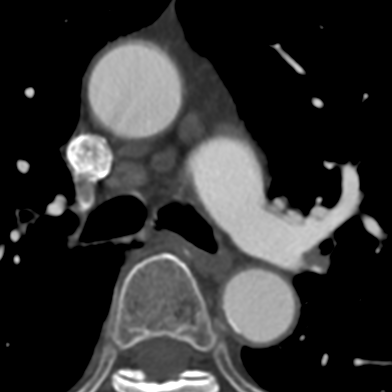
Axial CT angiogram image of the chest.
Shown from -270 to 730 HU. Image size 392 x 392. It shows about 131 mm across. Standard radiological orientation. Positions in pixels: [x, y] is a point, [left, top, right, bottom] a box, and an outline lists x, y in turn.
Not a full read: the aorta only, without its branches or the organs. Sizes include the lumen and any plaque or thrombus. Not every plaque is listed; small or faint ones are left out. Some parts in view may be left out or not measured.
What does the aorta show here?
Ascending aorta: outline [125, 45, 142, 45, 158, 51, 176, 71, 180, 91, 178, 108, 174, 116, 152, 134, 129, 136, 117, 132, 101, 118, 101, 111, 91, 94, 91, 77, 99, 61, 113, 49]
- finding: no aneurysm, dissection or stenosis
- size: diameter about 30 mm
Descending thoracic aorta: outline [248, 271, 276, 275, 292, 297, 290, 322, 268, 340, 253, 340, 235, 332, 221, 314, 227, 286]
- finding: not aneurysmal, dissected or narrowed
- size: about 24 mm across
- lumen: near 400 HU